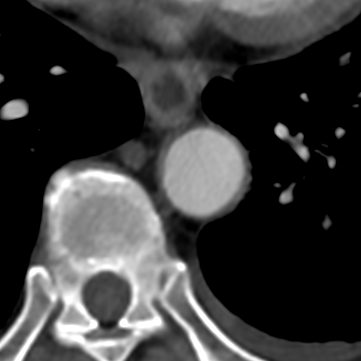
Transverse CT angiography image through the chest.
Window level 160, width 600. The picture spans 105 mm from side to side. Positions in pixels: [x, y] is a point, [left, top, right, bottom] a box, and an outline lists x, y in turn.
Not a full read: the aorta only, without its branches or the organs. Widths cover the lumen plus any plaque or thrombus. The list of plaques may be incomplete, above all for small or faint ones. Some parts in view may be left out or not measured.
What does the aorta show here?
[{"segment": "descending aorta", "location": "outline [196, 129, 227, 136, 236, 145, 243, 166, 238, 188, 210, 213, 189, 213, 180, 208, 164, 185, 170, 148, 178, 138]", "finding": "not aneurysmal, dissected or narrowed", "size": "diameter about 24 mm", "contrast-filled lumen": "near 270 HU"}]